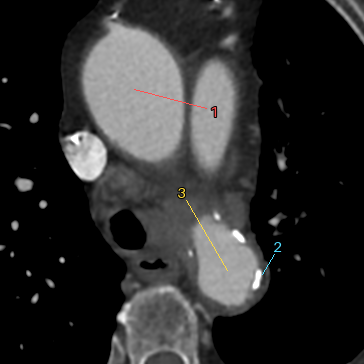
Axial CT angiogram image of the chest.
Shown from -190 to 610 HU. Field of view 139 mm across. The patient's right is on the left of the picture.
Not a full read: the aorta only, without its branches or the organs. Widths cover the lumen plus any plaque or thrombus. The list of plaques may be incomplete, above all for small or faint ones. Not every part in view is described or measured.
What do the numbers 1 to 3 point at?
1. Patent lumen of the ascending aorta.
2. Calcified plaque in the descending aorta.
3. Patent lumen of the descending aorta.
Borderline calibre of the ascending aorta. Atherosclerosis, with calcified plaque.